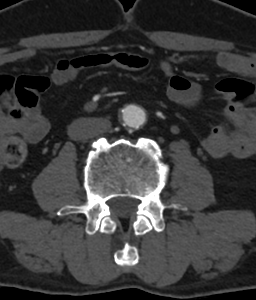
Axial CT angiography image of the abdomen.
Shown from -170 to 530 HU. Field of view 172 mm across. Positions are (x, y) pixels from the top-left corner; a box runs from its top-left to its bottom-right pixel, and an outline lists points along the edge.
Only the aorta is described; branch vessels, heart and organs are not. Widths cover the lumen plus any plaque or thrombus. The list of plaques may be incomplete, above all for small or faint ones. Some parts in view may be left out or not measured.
Aorta:
Abdominal aorta (124, 106)-(144, 126): single lumen, without aneurysm or stenosis, about 14 mm across.
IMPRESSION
No aneurysm, dissection or stenosis here.